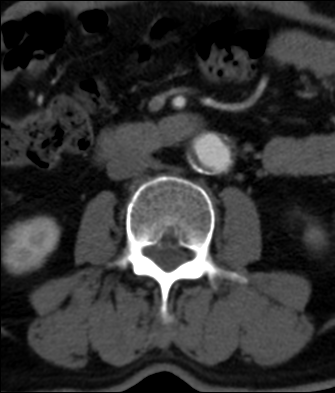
Axial CT angiography image of the abdomen.
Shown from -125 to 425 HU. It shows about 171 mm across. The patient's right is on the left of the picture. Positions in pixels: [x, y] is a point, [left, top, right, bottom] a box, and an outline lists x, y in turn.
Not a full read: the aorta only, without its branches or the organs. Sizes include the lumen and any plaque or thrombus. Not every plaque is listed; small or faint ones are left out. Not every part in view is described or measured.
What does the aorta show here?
Abdominal aorta [187, 130, 233, 176]: single lumen, without aneurysm or stenosis, diameter about 24 mm. Contrast-filled lumen: outline [208, 134, 215, 135, 227, 148, 229, 154, 230, 162, 226, 168, 220, 171, 204, 164, 199, 159, 194, 147, 199, 138], near 250 HU. Non-calcified wall material: outline [204, 130, 208, 130, 209, 133, 199, 137, 193, 147, 198, 159, 204, 165, 219, 172, 216, 176, 213, 176, 211, 171, 198, 167, 187, 152, 190, 140, 198, 132], along the right wall; outline [213, 130, 221, 132, 223, 134, 221, 137, 231, 142, 232, 160, 229, 159, 228, 148, 212, 133], along the left anterior wall.